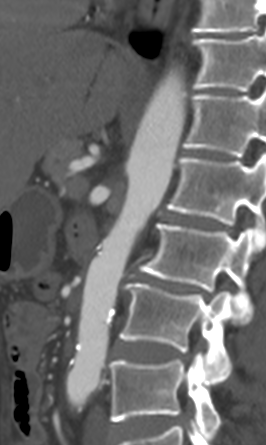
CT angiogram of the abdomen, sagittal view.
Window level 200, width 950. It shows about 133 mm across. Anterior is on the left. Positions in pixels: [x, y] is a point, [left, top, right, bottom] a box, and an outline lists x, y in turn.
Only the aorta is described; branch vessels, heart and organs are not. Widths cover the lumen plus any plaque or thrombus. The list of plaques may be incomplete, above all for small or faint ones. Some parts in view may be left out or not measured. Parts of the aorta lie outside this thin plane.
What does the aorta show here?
Abdominal aorta outline [169, 78, 177, 80, 182, 93, 179, 133, 163, 192, 132, 237, 118, 277, 111, 304, 114, 313, 99, 365, 99, 374, 104, 375, 98, 378, 106, 382, 90, 391, 68, 391, 88, 273, 99, 256, 98, 244, 121, 219, 130, 188, 131, 152, 145, 115]: not aneurysmal, dissected or narrowed, greatest width here about 21 mm. Wall calcification: [73, 361]; [78, 347]; [112, 312].